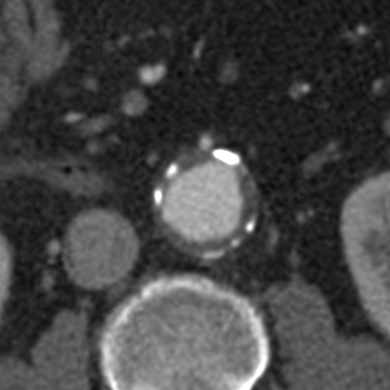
Axial CT angiography image of the abdomen.
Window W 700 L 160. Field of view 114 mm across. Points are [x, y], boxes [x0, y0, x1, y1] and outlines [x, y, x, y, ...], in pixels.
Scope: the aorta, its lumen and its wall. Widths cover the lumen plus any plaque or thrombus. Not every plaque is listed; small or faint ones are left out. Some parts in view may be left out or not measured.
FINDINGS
Abdominal aorta [153, 150, 257, 257]: aneurysmal, diameter about 31 mm. Contrast-filled lumen: outline [215, 161, 234, 166, 241, 196, 239, 220, 223, 236, 208, 236, 201, 241, 185, 238, 162, 215, 166, 190, 173, 177], near 270 HU. Non-calcified plaque or thrombus: [163, 181], on the right anterior side; [187, 161], on the right anterior side; [249, 197], along the left wall. Wall calcification: [158, 195], on the right side; [221, 154], along the left anterior wall; [249, 227], along the left posterior wall.
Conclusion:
Aneurysm of the abdominal aorta. Calcified plaque and non-calcified plaque or thrombus.